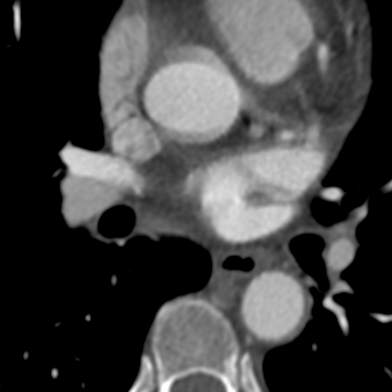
Transverse CT angiogram image through the chest.
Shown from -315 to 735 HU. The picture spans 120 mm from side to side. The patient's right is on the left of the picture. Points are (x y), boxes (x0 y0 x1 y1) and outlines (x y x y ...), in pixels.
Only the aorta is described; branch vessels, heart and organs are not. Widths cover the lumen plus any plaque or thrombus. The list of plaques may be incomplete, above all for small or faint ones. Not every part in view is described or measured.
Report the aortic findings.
Ascending aorta outline (203 53 212 53 237 85 241 93 237 115 217 133 168 129 150 116 146 105 148 84 166 66 197 60): normal, measuring 29 by 24 mm. Lumen: about 460 HU.
Descending thoracic aorta outline (265 270 282 270 291 275 300 284 305 298 300 324 282 340 261 340 246 328 242 319 242 295): unremarkable, about 21 mm across. Lumen: about 430 HU.